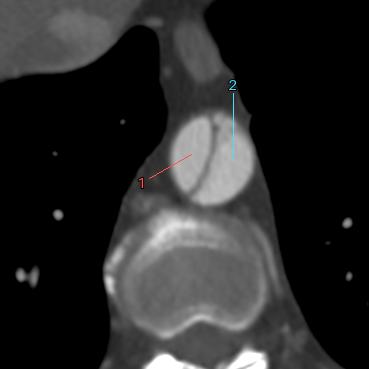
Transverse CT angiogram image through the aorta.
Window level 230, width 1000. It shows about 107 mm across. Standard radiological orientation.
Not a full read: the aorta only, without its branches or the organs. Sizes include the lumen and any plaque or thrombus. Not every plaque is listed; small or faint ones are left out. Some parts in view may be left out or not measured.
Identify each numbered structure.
1. True lumen of the aorta.
2. False lumen of the aorta.
Dissection of the aorta.